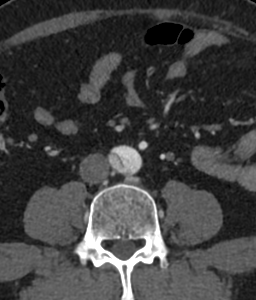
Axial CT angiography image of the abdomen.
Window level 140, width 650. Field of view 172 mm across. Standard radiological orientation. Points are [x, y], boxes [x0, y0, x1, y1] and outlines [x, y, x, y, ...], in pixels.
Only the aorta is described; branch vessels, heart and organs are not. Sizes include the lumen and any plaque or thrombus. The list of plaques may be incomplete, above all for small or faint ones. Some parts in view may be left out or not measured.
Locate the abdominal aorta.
[109, 146, 140, 172].
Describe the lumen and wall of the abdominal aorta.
True lumen: outline [112, 154, 116, 155, 122, 167, 125, 165, 131, 172, 120, 172, 115, 168, 109, 161, 109, 155], along the right posterior wall, about 220 HU. False lumen: [129, 156], along the left anterior wall, about 310 HU.
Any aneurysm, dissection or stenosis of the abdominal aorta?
Dissected, with a true and a false lumen.
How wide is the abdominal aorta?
22 x 18 mm.